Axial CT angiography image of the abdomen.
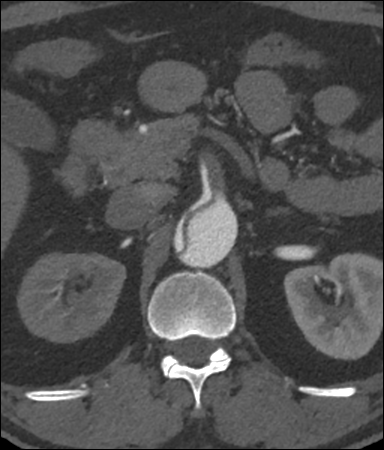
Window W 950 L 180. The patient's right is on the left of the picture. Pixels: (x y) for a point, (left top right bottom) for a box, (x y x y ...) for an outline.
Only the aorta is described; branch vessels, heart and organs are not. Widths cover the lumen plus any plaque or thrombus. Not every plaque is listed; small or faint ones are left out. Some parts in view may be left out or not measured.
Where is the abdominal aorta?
(174 201 237 267).
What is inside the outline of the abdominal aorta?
True lumen: (179 236), on the right side. False lumen: (210 238), near 380 HU.
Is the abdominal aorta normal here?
Dissection.